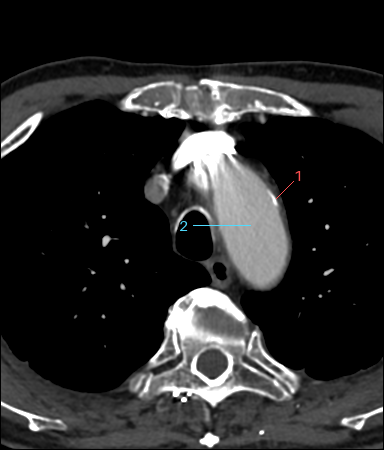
CT angiography of the upper chest, axial slice.
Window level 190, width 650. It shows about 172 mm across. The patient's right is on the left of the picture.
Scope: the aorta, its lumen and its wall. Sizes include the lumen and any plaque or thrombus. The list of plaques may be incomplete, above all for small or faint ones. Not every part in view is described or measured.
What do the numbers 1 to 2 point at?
1. Calcified plaque in the aortic arch.
2. Patent lumen of the aortic arch.
No aneurysm, dissection or stenosis here. Atherosclerosis, with calcified plaque and non-calcified plaque or thrombus.